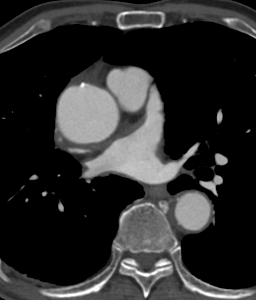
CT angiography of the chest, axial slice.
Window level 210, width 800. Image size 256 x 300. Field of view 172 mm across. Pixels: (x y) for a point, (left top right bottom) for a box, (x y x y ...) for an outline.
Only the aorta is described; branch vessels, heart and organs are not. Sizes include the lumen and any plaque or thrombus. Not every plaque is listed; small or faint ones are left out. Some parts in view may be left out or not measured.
FINDINGS
Proximal ascending aorta (57 84 118 143): mild dilatation, 42 x 40 mm. Lumen: near 360 HU. Wall calcification: (82 85), on the anterior side.
Descending thoracic aorta (170 191 211 232): no aneurysm, dissection or stenosis, about 28 mm across. Lumen: outline (195 192 206 199 210 208 209 216 205 224 199 229 194 230 187 229 178 223 175 216 175 208 178 198 186 193), near 330 HU. Non-calcified wall material: (172 211), along the right wall.
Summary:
Mild dilatation of the proximal ascending aorta. Calcified plaque and non-calcified plaque or thrombus.